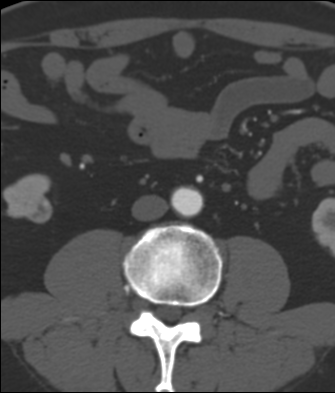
Transverse CT angiogram image through the abdomen.
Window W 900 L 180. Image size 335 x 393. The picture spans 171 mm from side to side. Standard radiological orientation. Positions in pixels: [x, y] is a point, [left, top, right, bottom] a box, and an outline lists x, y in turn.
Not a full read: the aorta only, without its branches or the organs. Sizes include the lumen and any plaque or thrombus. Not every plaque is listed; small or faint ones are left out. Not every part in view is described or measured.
Aorta:
Abdominal aorta [172, 189, 202, 215]: not aneurysmal, dissected or narrowed, measuring 16 by 14 mm.
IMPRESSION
No aneurysm, dissection or stenosis here.